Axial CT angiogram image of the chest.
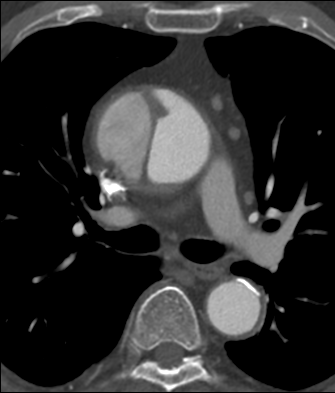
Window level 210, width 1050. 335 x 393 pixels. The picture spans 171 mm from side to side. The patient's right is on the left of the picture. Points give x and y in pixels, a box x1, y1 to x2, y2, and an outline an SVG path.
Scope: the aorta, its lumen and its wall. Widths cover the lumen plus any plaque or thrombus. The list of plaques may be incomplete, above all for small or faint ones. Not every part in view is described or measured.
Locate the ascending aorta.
x1=97 y1=89 x2=209 y2=181.
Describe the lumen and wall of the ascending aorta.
True lumen: outline M159 89H167L186 101L198 113L209 131L206 160L191 176L181 181H153L148 174L149 152L157 119L163 118L169 113L156 96Z, along the left wall. False lumen: (x=124, y=132), along the right wall, near 280 HU.
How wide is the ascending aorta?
About 45 mm wide, cut at a slant.
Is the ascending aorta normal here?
Dissected, with a true and a false lumen.
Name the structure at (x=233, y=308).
Contrast-filled lumen of the descending thoracic aorta.
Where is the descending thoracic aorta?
x1=207 y1=278 x2=258 y2=334.
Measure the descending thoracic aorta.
29 x 27 mm.
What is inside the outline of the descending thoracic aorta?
Contrast-filled lumen: about 410 HU. Wall calcification: (x=246, y=283), on the left anterior side.
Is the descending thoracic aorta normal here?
No aneurysm, dissection or stenosis.
The ascending aorta is involved: Stanford type A.